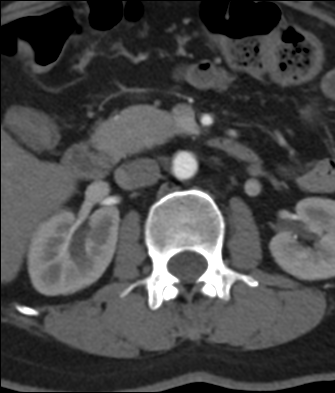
Transverse CT angiogram image through the abdomen.
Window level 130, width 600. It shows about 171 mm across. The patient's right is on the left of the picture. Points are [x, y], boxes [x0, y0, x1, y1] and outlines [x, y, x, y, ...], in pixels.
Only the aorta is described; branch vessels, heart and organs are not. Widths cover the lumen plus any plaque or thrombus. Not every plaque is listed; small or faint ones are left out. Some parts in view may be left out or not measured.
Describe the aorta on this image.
Abdominal aorta [174, 153, 194, 177]: normal, 13 x 11 mm.